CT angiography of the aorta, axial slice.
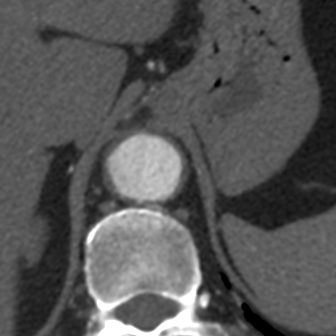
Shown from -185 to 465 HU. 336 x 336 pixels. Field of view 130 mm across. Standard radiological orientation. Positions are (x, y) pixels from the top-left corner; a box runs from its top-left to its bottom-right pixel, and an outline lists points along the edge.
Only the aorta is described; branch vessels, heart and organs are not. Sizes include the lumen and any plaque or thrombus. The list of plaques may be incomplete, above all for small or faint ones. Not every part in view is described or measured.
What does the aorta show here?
Aorta outline (135, 134) (156, 135) (177, 153) (179, 176) (172, 191) (163, 200) (139, 202) (125, 198) (109, 182) (109, 157) (123, 141): mildly dilated, measuring 28 by 27 mm.